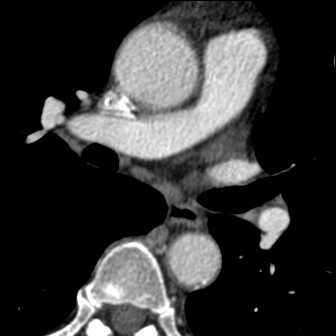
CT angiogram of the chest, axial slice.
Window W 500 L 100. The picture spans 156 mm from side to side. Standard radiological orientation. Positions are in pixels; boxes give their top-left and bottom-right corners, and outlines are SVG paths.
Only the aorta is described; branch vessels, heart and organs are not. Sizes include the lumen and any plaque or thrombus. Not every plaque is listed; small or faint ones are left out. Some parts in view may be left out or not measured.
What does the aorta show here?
Proximal ascending aorta: x1=114 y1=23 x2=198 y2=110
- finding: mild dilatation
- size: diameter about 40 mm
Descending aorta: x1=166 y1=230 x2=222 y2=289
- finding: single lumen, without aneurysm or stenosis
- size: 28 x 26 mm
- lumen: outline M188 232L206 235L214 241L220 253V265L214 276L210 280L202 279L195 285L179 282L170 269L167 257L171 245Z, about 210 HU